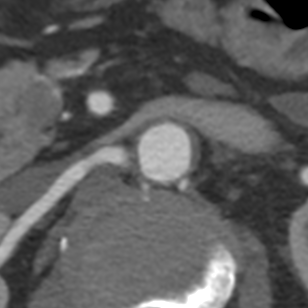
Axial CT angiography image of the aorta.
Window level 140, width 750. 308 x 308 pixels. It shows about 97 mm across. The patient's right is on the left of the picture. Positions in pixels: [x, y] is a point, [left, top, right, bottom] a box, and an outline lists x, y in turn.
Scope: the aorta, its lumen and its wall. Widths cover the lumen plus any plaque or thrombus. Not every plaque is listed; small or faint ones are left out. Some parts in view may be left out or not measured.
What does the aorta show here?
Aorta outline [163, 121, 185, 125, 198, 138, 202, 151, 198, 172, 185, 185, 172, 190, 150, 185, 129, 162, 129, 150, 137, 138, 150, 125]: wall thickened by plaque or thrombus, with at most mild narrowing of the lumen, 23 x 22 mm. Lumen: outline [156, 125, 166, 125, 169, 129, 181, 127, 189, 140, 189, 164, 174, 179, 159, 181, 146, 177, 141, 170, 139, 140], 65% of the cross-section. Non-calcified wall material: outline [187, 130, 200, 142, 202, 160, 198, 172, 180, 188, 155, 188, 152, 180, 166, 182, 186, 172, 190, 164], on the left posterior side.